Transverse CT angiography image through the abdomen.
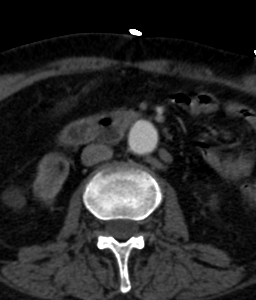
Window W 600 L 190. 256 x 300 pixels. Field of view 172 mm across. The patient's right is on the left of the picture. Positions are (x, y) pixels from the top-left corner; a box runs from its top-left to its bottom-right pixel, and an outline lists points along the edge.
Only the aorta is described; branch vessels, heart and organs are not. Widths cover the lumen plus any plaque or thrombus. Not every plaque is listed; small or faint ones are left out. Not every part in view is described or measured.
Aorta:
Abdominal aorta outline (139, 120) (150, 123) (157, 135) (155, 146) (150, 151) (144, 153) (135, 152) (130, 148) (129, 144) (131, 128): single lumen, without aneurysm or stenosis, 23 x 19 mm. Lumen: about 280 HU.
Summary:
No aneurysm, dissection or stenosis here.